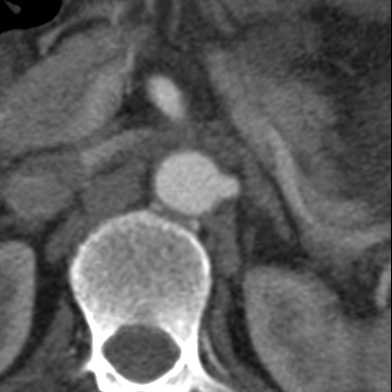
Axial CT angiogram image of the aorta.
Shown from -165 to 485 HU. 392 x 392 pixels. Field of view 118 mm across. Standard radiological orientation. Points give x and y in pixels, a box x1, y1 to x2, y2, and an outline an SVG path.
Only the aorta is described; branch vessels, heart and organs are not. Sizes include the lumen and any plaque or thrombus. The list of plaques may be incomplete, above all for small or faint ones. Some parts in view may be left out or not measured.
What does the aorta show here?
Aorta: x1=158 y1=154 x2=221 y2=211
- finding: not aneurysmal, dissected or narrowed
- size: about 18 mm across
- lumen: about 280 HU